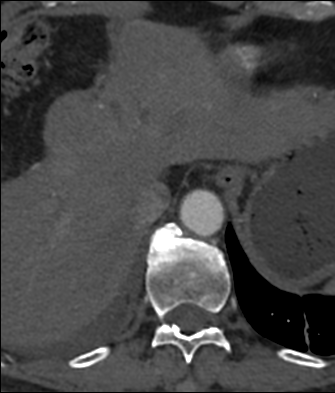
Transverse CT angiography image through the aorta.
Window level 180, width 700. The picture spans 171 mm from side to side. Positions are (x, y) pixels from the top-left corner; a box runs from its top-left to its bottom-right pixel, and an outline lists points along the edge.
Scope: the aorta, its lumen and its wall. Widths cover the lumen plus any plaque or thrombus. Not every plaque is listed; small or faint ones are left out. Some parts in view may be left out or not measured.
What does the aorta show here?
Aorta: (182, 191)-(220, 233)
- finding: not aneurysmal, dissected or narrowed
- size: 22 x 20 mm
- lumen: near 250 HU